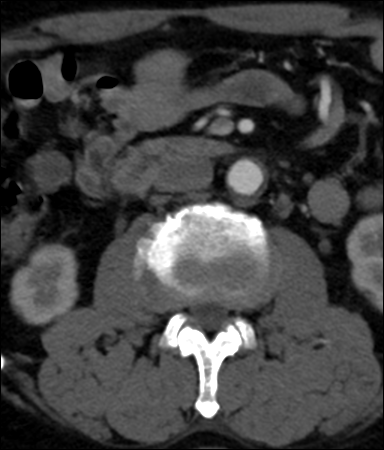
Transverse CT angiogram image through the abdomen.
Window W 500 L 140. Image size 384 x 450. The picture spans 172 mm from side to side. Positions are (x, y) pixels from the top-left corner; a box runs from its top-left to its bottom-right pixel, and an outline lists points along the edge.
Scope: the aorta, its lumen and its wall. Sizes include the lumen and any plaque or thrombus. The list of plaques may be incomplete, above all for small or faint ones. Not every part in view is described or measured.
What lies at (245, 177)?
Lumen of the abdominal aorta.
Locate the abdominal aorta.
(228, 161)-(267, 198).
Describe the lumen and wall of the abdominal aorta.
Lumen: outline (238, 161) (250, 161) (260, 170) (261, 182) (251, 194) (238, 192) (228, 183) (228, 173), near 220 HU. Non-calcified plaque or thrombus: (262, 187), along the left wall.
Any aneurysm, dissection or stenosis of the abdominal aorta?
Not aneurysmal, dissected or narrowed.
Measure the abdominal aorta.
Measuring 18 by 17 mm.